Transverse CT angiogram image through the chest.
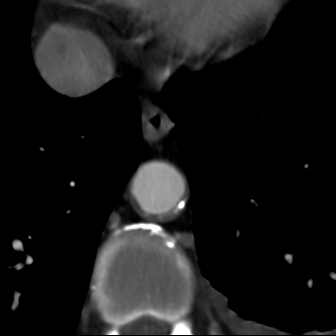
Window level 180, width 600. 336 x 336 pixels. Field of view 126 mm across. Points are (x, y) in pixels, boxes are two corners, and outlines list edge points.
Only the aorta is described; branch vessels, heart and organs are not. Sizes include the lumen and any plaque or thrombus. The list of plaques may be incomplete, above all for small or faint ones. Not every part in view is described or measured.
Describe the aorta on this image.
Descending thoracic aorta outline (150, 163) (163, 163) (190, 183) (185, 206) (175, 216) (159, 223) (143, 221) (129, 205) (129, 188) (139, 171): no aneurysm, dissection or stenosis, about 23 mm across. Patent lumen: outline (150, 163) (163, 163) (172, 168) (183, 185) (178, 199) (161, 212) (145, 210) (134, 194) (134, 181) (139, 171), about 250 HU. Non-calcified plaque or thrombus: outline (132, 187) (133, 194) (148, 213) (161, 213) (173, 205) (179, 212) (159, 223) (143, 221) (129, 205) (129, 188), along the right posterior wall; (187, 187), on the left side. Wall calcification: (181, 205), along the left posterior wall.